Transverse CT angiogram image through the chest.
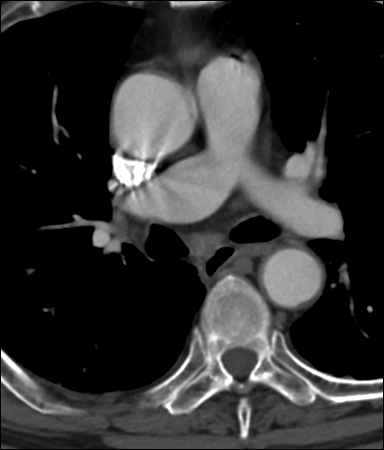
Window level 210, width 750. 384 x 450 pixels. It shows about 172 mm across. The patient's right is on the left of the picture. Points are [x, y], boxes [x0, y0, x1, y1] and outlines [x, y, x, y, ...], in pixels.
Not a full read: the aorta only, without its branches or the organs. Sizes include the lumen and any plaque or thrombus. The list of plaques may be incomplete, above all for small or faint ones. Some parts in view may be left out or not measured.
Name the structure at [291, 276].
Lumen of the descending aorta.
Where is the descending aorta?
Outline [282, 243, 305, 246, 318, 258, 323, 269, 323, 284, 318, 295, 302, 308, 278, 308, 272, 305, 258, 288, 257, 268, 261, 258, 271, 248].
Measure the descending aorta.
Measuring 30 by 30 mm.
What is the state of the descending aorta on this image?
Not aneurysmal, dissected or narrowed.
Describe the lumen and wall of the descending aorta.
Lumen: [291, 276]. Non-calcified wall material: outline [282, 243, 305, 246, 312, 255, 296, 248, 284, 248, 272, 254, 264, 263, 261, 274, 261, 282, 267, 292, 267, 297, 264, 297, 257, 284, 258, 264, 271, 248], on the right anterior side.